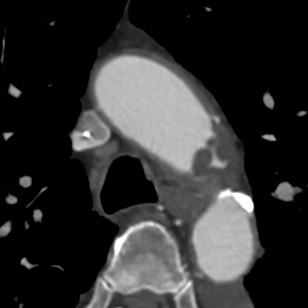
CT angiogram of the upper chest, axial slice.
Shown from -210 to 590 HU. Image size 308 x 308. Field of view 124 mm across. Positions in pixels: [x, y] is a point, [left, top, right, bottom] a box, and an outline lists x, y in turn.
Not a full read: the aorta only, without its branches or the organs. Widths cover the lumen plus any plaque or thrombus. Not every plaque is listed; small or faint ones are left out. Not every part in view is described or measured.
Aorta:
Aortic arch outline [119, 55, 139, 55, 166, 65, 191, 87, 208, 111, 219, 117, 217, 128, 236, 157, 236, 169, 229, 182, 247, 193, 252, 203, 254, 254, 236, 280, 215, 283, 195, 261, 193, 223, 207, 206, 200, 183, 185, 173, 175, 173, 124, 137, 94, 107, 97, 70]: no dissection or stenosis seen; the true width is hard to judge on this cut, cut lengthwise, about 32 mm wide. Patent lumen: near 380 HU. Non-calcified wall material: outline [214, 126, 234, 153, 236, 169, 220, 182, 207, 182, 200, 175, 193, 176, 195, 156, 200, 150, 211, 152, 211, 160, 207, 165, 210, 168, 222, 169, 227, 166, 215, 152, 215, 146, 208, 145, 210, 140, 217, 138]. Calcified plaque: [249, 206].
Conclusion:
No dissection or stenosis here. Atherosclerosis, with calcified plaque and non-calcified plaque or thrombus.